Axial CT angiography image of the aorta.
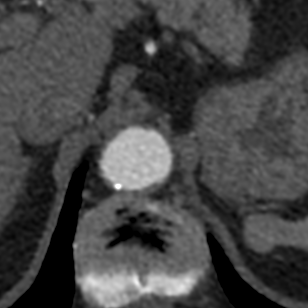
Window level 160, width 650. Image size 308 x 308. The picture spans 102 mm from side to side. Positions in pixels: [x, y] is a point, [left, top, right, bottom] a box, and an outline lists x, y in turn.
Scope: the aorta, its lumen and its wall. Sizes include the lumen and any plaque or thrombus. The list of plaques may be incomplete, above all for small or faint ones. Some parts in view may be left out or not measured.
Aorta:
Aorta [103, 128, 170, 188]: single lumen, without aneurysm or stenosis, measuring 23 by 20 mm. Wall calcification: [118, 186], along the right posterior wall.
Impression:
No aneurysm, dissection or stenosis here. Atherosclerosis, with aortic wall calcification.